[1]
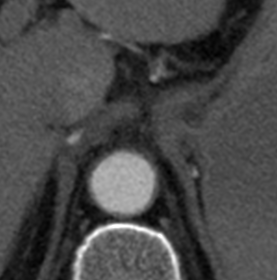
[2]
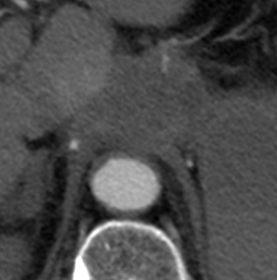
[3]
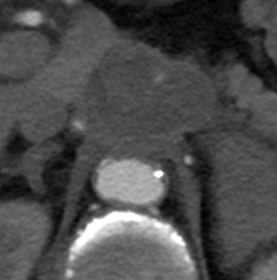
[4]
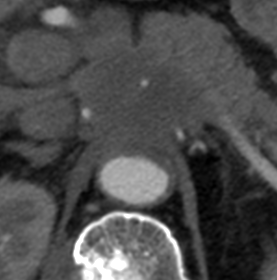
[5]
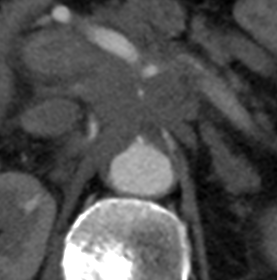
Consecutive axial CT angiogram images running from head to feet.
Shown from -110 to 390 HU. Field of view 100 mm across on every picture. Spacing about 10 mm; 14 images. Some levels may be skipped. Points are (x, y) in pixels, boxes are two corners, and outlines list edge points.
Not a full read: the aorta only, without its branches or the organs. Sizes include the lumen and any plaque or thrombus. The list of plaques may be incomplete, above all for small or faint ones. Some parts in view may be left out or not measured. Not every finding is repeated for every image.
Image 5. Abdominal aorta (111, 142)-(171, 195): not aneurysmal, dissected or narrowed, measuring 22 by 19 mm.
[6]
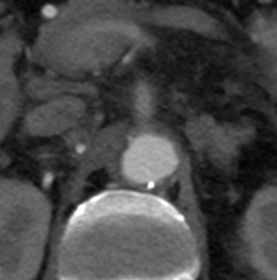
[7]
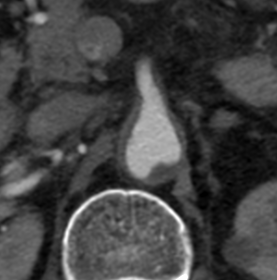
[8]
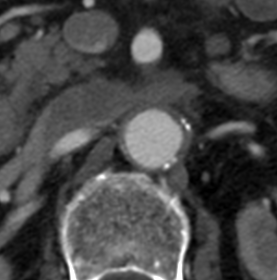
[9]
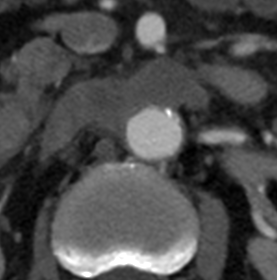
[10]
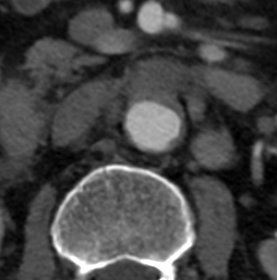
Image 10. Abdominal aorta (127, 103)-(178, 148): not aneurysmal, dissected or narrowed, measuring 19 by 16 mm.
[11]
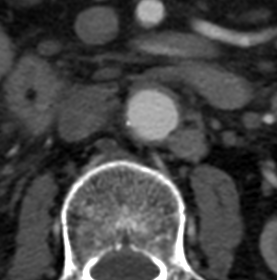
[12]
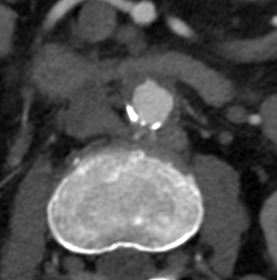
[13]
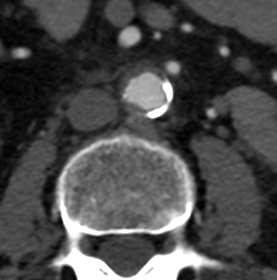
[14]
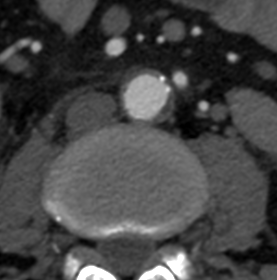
Image 12. Abdominal aorta (125, 83)-(171, 132): not aneurysmal, dissected or narrowed, measuring 18 by 15 mm. Calcified plaque: (133, 116), along the right wall.
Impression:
No aneurysm, dissection or stenosis on these images. Atherosclerosis, with aortic wall calcification.